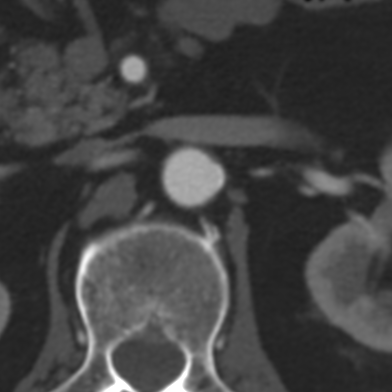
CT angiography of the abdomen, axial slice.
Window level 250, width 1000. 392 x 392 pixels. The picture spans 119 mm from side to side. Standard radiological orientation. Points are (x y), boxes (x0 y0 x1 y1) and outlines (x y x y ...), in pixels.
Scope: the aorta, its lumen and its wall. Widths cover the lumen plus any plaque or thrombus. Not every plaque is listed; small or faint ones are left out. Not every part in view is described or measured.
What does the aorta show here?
Abdominal aorta: (164 149 227 205)
- finding: not aneurysmal, dissected or narrowed
- size: 19 x 17 mm